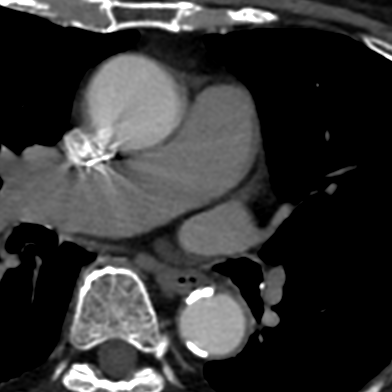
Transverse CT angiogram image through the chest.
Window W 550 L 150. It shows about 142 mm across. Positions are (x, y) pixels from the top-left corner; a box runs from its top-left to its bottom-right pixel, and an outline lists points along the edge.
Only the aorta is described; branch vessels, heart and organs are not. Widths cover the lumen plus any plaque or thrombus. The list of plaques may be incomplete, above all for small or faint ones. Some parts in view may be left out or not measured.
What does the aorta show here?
Ascending aorta (88, 55)-(183, 150): not aneurysmal, dissected or narrowed, about 34 mm across.
Descending thoracic aorta (177, 286)-(248, 357): not aneurysmal, dissected or narrowed, diameter about 26 mm. Contrast-filled lumen: outline (217, 294) (229, 295) (239, 304) (244, 316) (244, 333) (239, 344) (222, 355) (196, 345) (180, 329) (180, 317) (186, 306), near 230 HU. Wall calcification: (193, 348), along the right posterior wall; (195, 295), along the right anterior wall.